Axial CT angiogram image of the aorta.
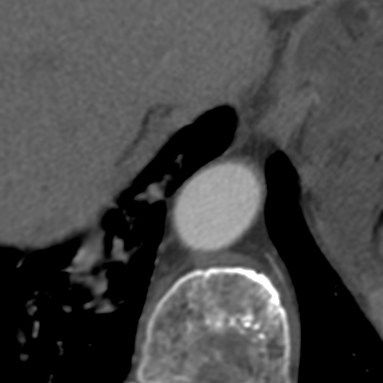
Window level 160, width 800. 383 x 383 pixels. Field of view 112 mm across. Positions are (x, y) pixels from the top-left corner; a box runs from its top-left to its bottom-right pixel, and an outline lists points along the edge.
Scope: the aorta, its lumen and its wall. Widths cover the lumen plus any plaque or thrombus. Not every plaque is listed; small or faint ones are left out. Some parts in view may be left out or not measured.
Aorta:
Aorta (175, 164)-(259, 250): no aneurysm, dissection or stenosis, short axis about 21 mm (oblique cut). Patent lumen: near 280 HU.
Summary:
No aneurysm, dissection or stenosis here.